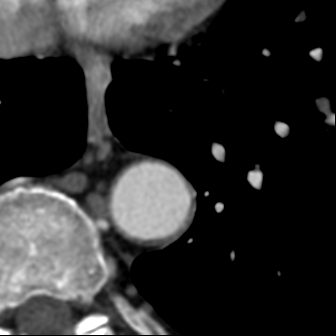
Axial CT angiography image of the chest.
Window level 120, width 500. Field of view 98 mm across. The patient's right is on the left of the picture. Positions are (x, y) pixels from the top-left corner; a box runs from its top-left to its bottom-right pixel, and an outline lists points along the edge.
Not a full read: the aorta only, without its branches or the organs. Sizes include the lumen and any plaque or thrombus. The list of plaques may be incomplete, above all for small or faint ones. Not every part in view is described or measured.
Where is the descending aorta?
(110, 163)-(194, 243).
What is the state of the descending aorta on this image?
Not aneurysmal, dissected or narrowed.
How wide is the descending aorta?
25 x 24 mm.
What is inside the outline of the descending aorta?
Contrast-filled lumen: about 240 HU.